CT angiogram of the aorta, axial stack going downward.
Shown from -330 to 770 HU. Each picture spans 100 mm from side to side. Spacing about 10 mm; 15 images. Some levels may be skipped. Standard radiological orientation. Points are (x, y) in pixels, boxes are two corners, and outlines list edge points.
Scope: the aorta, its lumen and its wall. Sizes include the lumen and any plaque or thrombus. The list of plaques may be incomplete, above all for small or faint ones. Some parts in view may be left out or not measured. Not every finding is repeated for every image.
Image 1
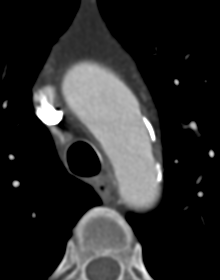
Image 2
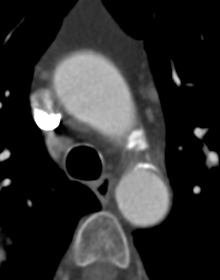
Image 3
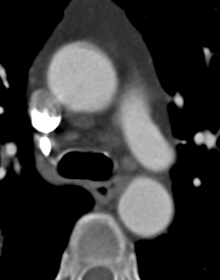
Image 3. Ascending aorta (48, 42)-(116, 110): single lumen, without aneurysm or stenosis, about 32 mm across. Descending aorta (119, 178)-(172, 235): no aneurysm, dissection or stenosis, diameter about 25 mm.
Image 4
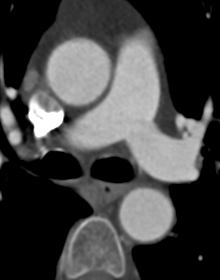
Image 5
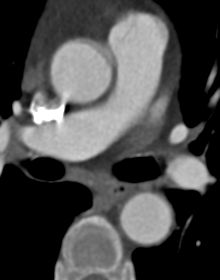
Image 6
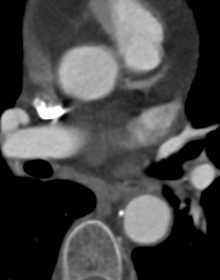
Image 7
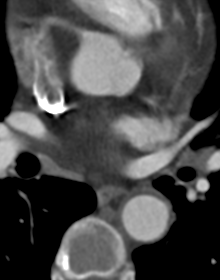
Image 6. Proximal ascending aorta (58, 47)-(118, 99): single lumen, without aneurysm or stenosis, measuring 28 by 24 mm. Descending aorta (117, 191)-(169, 243): single lumen, without aneurysm or stenosis, diameter about 24 mm. Calcified plaque: (121, 213), along the right wall.
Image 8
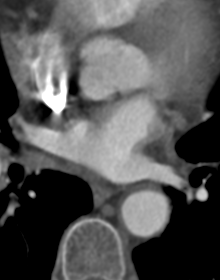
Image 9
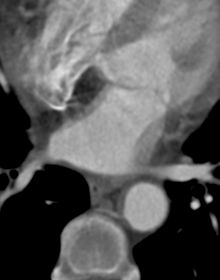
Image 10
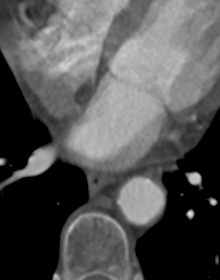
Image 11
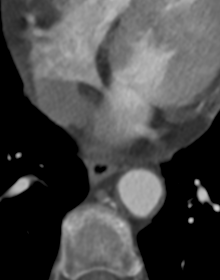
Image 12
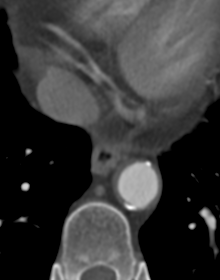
Image 12. Descending aorta (111, 158)-(162, 210): no aneurysm, dissection or stenosis, about 24 mm across. Contrast-filled lumen: (138, 185). Non-calcified wall material: (116, 175), on the right anterior side. Calcified plaque: (130, 207), along the right posterior wall; (148, 164), along the left anterior wall.
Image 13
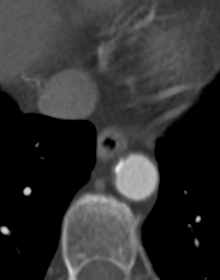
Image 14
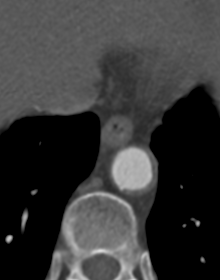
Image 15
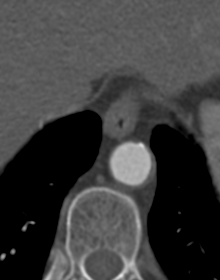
Image 13. Descending aorta (110, 151)-(159, 200): not aneurysmal, dissected or narrowed, 23 x 21 mm. Contrast-filled lumen: (137, 178). Calcified plaque: (118, 168), on the right anterior side.
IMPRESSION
No aneurysm, dissection or stenosis on these images. Atherosclerosis, with calcified plaque and non-calcified plaque or thrombus.